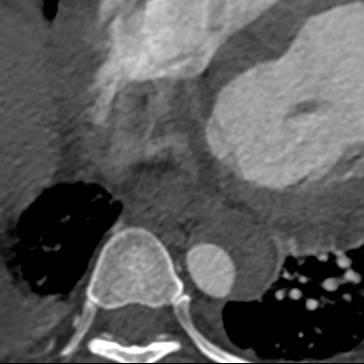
Transverse CT angiogram image through the chest.
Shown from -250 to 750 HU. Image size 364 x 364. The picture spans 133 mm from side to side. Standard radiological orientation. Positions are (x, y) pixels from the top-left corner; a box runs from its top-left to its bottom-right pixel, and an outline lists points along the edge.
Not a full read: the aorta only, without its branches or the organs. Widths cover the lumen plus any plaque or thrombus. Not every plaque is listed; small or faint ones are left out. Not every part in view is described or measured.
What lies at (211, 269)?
True lumen of the descending thoracic aorta.
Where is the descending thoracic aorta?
Outline (222, 212) (238, 212) (252, 217) (267, 232) (273, 248) (273, 261) (267, 277) (252, 292) (237, 297) (215, 297) (206, 293) (187, 269) (187, 247) (193, 232) (208, 217).
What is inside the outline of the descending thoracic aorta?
True lumen: outline (199, 243) (211, 243) (223, 249) (234, 266) (234, 282) (230, 291) (222, 297) (202, 290) (187, 269) (187, 253), along the right posterior wall. Non-calcified wall material: (246, 243), along the left anterior wall, about 60 HU.
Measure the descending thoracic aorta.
Measuring 32 by 31 mm.
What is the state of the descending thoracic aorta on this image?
Dissected segment.